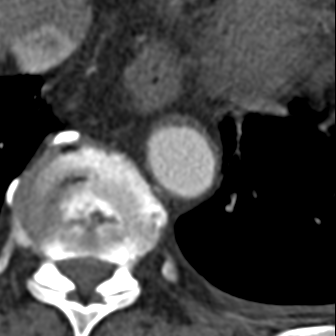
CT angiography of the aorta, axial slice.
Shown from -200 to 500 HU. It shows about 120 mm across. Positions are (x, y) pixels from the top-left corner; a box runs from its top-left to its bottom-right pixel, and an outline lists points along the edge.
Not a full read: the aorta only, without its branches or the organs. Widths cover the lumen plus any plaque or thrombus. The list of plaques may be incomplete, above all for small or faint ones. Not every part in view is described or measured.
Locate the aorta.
Outline (173, 122) (193, 122) (212, 152) (212, 180) (195, 195) (181, 195) (166, 188) (158, 180) (149, 160) (151, 137).
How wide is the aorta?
28 x 22 mm.
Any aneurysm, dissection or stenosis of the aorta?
Not aneurysmal, dissected or narrowed.
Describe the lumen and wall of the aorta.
Contrast-filled lumen: near 280 HU. Non-calcified wall material: (191, 125), on the anterior side, about 20 HU.